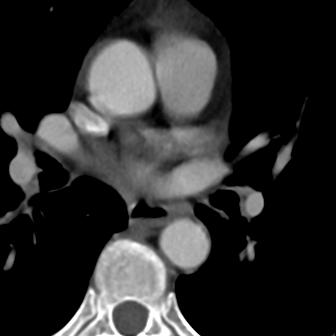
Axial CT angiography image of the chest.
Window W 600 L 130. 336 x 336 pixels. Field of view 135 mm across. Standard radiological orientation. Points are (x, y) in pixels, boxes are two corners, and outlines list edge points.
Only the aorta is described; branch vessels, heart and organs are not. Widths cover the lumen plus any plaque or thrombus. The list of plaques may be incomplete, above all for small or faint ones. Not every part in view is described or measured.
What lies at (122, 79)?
Patent lumen of the proximal ascending aorta.
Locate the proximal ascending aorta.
(91, 43)-(153, 113).
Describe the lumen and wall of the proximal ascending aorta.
Patent lumen: near 240 HU.
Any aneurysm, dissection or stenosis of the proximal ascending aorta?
Not aneurysmal, dissected or narrowed.
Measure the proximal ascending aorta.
Measuring 29 by 25 mm.
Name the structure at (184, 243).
Patent lumen of the descending thoracic aorta.
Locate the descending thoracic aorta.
(162, 221)-(206, 265).
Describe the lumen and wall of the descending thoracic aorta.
Patent lumen: near 240 HU.
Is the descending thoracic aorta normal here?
Not aneurysmal, dissected or narrowed.
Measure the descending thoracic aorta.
Diameter about 18 mm.